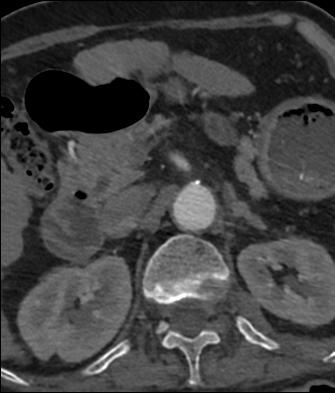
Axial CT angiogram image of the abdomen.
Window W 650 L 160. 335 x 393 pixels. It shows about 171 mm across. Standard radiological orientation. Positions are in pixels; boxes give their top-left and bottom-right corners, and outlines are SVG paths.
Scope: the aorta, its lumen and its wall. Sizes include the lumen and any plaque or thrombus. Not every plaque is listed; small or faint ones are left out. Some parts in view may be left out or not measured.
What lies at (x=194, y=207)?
Patent lumen of the abdominal aorta.
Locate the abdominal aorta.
x1=170 y1=182 x2=219 y2=231.
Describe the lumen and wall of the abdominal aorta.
Patent lumen: outline M191 185L206 187L216 205L214 219L211 223L205 228L196 230L183 228L173 214V203L177 194L186 186Z. Calcified plaque: (x=197, y=182), along the anterior wall.
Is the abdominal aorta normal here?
Wider than usual; no dissection or stenosis.
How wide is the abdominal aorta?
26 x 25 mm.